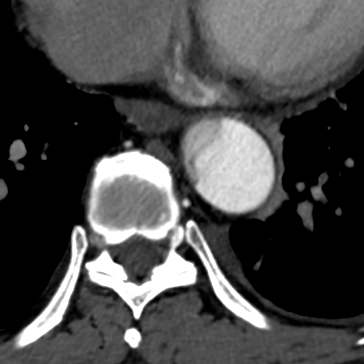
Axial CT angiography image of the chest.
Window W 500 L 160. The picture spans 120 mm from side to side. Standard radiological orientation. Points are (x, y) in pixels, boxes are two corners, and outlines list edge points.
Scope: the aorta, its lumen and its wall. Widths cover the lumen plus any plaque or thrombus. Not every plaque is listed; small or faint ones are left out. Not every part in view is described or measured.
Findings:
Descending thoracic aorta (186, 110)-(284, 215): dissection, with two lumens, diameter about 34 mm. True lumen: (205, 134), on the right anterior side, near 230 HU. False lumen: outline (221, 118) (235, 118) (251, 128) (264, 141) (272, 157) (274, 178) (268, 194) (253, 209) (239, 213) (213, 205) (196, 188) (204, 148) (218, 141), about 330 HU. Non-calcified wall material: outline (243, 110) (262, 112) (274, 122) (278, 133) (276, 151) (284, 169) (284, 182) (276, 203) (258, 215) (253, 215) (252, 210) (269, 194) (275, 169) (265, 141) (235, 117), on the left side, about 50 HU.
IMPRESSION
Dissection of the descending thoracic aorta.